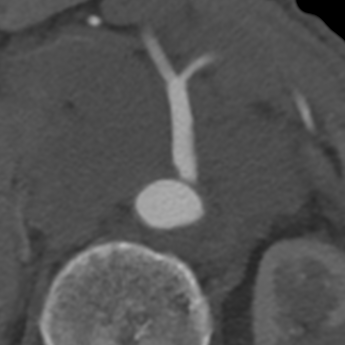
CT angiography of the abdomen, axial slice.
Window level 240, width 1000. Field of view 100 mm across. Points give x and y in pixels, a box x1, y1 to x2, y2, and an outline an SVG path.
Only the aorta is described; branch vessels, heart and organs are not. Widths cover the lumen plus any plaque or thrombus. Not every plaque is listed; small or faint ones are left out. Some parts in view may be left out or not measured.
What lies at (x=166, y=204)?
Lumen of the abdominal aorta.
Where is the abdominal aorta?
Outline M157 180H185L200 199L202 213L183 225H148L136 210V197Z.
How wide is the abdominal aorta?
Short axis about 14 mm (oblique cut).
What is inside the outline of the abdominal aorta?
Lumen: near 380 HU.
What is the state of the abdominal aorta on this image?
Not aneurysmal, dissected or narrowed.